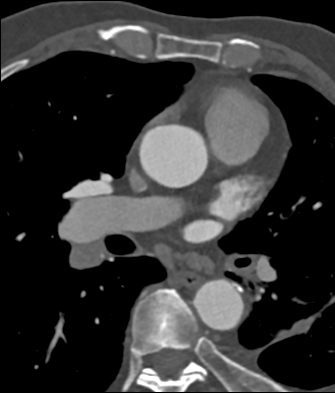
Transverse CT angiography image through the chest.
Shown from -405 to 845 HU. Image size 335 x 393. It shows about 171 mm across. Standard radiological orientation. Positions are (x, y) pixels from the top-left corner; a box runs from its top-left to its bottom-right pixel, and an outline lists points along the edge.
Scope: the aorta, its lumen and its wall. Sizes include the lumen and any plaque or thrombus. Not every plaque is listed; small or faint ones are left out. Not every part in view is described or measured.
Aorta:
Ascending aorta outline (160, 126) (185, 127) (194, 131) (202, 139) (206, 152) (206, 164) (195, 180) (180, 186) (165, 185) (152, 177) (143, 167) (140, 150) (144, 136): single lumen, without aneurysm or stenosis, diameter about 33 mm. Contrast-filled lumen: near 480 HU.
Descending thoracic aorta outline (218, 280) (236, 283) (243, 289) (245, 297) (243, 316) (228, 328) (215, 328) (207, 324) (195, 305) (195, 298) (199, 290) (205, 284): single lumen, without aneurysm or stenosis, about 26 mm across. Calcified plaque: (240, 289), along the left anterior wall.
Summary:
No aneurysm, dissection or stenosis here. Atherosclerosis, with calcified plaque.